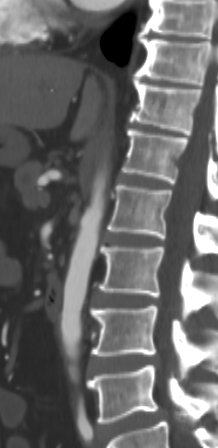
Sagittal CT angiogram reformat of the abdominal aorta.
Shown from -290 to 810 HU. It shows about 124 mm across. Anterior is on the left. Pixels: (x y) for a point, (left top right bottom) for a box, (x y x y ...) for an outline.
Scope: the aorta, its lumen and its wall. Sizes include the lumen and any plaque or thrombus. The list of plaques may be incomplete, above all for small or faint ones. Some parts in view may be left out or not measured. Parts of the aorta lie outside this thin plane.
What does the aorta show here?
Abdominal aorta outline (97 179 103 180 103 189 109 195 103 201 100 219 104 224 101 233 97 234 95 252 87 274 82 304 84 320 78 339 82 348 76 350 80 354 77 361 79 364 67 364 60 320 65 284 80 221 91 206): not aneurysmal, dissected or narrowed, cut off-center by this plane. Non-calcified wall material: (101 226); (105 194).